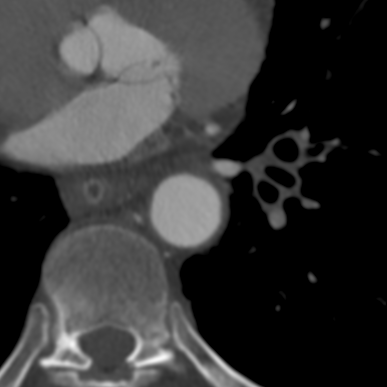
CT angiogram of the chest, axial slice.
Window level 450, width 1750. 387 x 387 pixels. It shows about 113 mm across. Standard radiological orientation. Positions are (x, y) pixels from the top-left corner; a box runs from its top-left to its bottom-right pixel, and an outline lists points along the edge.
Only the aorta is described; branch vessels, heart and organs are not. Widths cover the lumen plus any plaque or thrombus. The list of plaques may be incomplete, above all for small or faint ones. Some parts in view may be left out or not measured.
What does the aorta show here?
Descending thoracic aorta: (151, 174)-(221, 246)
- finding: not aneurysmal, dissected or narrowed
- size: 22 x 21 mm